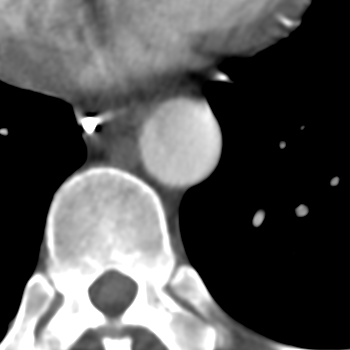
Transverse CT angiography image through the chest.
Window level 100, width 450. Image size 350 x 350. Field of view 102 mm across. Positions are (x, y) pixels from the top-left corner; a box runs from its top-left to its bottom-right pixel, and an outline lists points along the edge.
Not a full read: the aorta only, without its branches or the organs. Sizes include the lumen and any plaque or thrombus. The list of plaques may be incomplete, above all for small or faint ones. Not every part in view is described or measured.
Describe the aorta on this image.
[{"segment": "descending aorta", "location": "(141, 101)-(220, 185)", "finding": "no aneurysm, dissection or stenosis", "size": "about 24 mm across", "patent lumen": "about 210 HU"}]